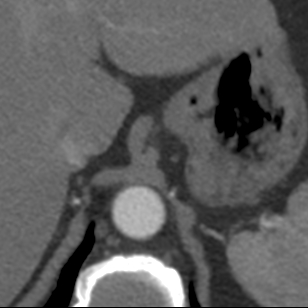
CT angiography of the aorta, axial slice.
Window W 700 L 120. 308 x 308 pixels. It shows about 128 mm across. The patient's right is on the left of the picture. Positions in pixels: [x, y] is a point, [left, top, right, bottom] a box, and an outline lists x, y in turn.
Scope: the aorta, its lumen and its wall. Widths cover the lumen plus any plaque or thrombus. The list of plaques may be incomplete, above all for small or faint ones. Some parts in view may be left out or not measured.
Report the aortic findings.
[{"segment": "aorta", "location": "[116, 189, 160, 235]", "finding": "unremarkable", "size": "measuring 20 by 19 mm"}]